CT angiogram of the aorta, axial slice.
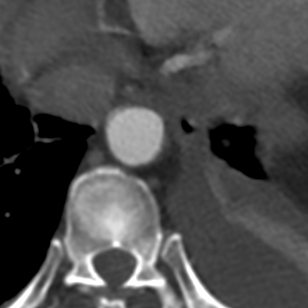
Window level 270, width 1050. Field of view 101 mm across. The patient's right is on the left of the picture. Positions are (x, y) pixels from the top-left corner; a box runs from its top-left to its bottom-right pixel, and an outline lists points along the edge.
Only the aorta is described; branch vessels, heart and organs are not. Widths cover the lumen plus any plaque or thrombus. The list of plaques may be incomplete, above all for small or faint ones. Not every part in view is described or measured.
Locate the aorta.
Outline (124, 108) (147, 108) (161, 118) (164, 135) (159, 150) (147, 162) (126, 164) (109, 147) (107, 119).
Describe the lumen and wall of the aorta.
Contrast-filled lumen: near 450 HU.
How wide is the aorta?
About 19 mm across.
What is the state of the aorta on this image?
Single lumen, without aneurysm or stenosis.